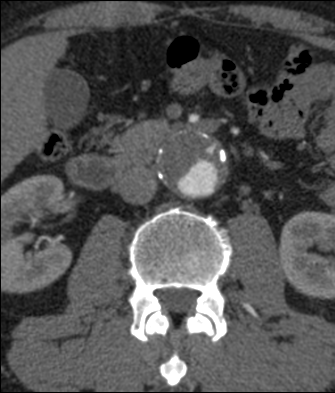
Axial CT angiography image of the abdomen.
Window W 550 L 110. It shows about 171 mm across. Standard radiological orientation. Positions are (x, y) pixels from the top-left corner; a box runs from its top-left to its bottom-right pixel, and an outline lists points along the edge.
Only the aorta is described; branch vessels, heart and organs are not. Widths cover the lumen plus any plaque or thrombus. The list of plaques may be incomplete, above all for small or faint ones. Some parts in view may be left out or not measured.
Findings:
Abdominal aorta (159, 131)-(226, 195): aneurysmal, measuring 36 by 33 mm. Patent lumen: outline (198, 159) (214, 164) (218, 181) (214, 190) (209, 194) (187, 195) (179, 190) (177, 182), along the left posterior wall. Non-calcified wall material: outline (182, 131) (197, 131) (205, 139) (215, 140) (205, 151) (210, 155) (215, 152) (218, 160) (226, 165) (220, 181) (215, 164) (198, 158) (176, 182) (178, 191) (169, 188) (167, 178) (159, 171) (159, 154) (173, 135), on the right anterior side. Calcified plaque: (160, 176), on the right posterior side; (222, 156), on the left side.
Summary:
Aneurysm of the abdominal aorta. Calcified plaque and non-calcified plaque or thrombus.